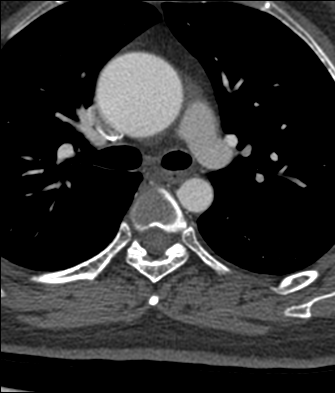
Axial CT angiogram image of the chest.
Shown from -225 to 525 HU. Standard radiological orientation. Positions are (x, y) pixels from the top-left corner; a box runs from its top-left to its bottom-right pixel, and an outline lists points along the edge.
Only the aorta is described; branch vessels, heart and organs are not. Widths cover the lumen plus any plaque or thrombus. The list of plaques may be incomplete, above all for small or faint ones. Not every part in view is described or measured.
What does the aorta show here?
Ascending aorta outline (131, 52) (150, 54) (166, 62) (176, 72) (182, 89) (181, 106) (175, 118) (166, 127) (145, 137) (121, 134) (105, 122) (97, 108) (96, 96) (101, 73) (113, 59): aneurysmal.
Descending thoracic aorta outline (193, 178) (206, 182) (211, 189) (211, 201) (203, 210) (199, 211) (189, 210) (182, 205) (177, 195) (181, 186): not aneurysmal, dissected or narrowed. Contrast-filled lumen: about 280 HU.